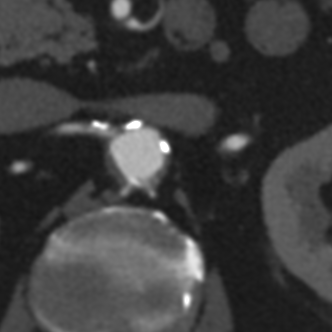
Transverse CT angiogram image through the abdomen.
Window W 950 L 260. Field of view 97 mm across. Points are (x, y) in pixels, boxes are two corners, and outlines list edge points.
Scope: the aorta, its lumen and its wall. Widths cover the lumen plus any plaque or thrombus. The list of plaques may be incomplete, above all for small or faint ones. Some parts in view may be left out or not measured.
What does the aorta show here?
Abdominal aorta outline (131, 118) (141, 118) (169, 144) (166, 170) (150, 188) (127, 186) (105, 164) (105, 130): single lumen, without aneurysm or stenosis, 21 x 18 mm. Contrast-filled lumen: (135, 152). Wall calcification: (135, 124), on the anterior side; (164, 147), on the left side.